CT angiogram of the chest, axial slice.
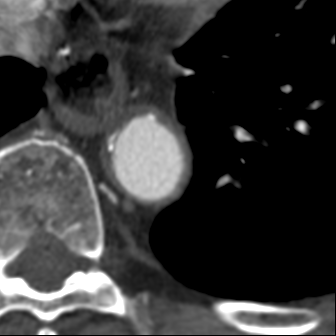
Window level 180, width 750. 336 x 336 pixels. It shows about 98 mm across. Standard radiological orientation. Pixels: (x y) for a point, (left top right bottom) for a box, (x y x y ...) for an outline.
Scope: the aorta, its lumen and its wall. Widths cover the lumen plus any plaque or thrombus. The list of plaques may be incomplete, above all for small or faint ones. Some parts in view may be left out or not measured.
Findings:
Descending thoracic aorta (106 115 183 199): not aneurysmal, dissected or narrowed, 25 x 21 mm. Contrast-filled lumen: about 380 HU.
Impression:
No aneurysm, dissection or stenosis here.